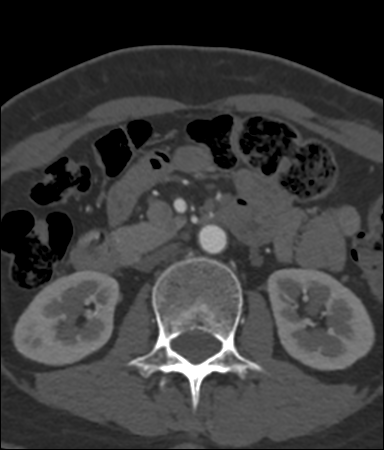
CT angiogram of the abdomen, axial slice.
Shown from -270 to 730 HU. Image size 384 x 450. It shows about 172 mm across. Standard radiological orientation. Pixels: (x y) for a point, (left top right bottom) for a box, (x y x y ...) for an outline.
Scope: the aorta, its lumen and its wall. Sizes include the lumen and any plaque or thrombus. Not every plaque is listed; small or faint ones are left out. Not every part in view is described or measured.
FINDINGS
Abdominal aorta (200 225 225 252): no aneurysm, dissection or stenosis, about 12 mm across.
Conclusion:
No aneurysm, dissection or stenosis here.